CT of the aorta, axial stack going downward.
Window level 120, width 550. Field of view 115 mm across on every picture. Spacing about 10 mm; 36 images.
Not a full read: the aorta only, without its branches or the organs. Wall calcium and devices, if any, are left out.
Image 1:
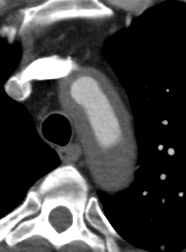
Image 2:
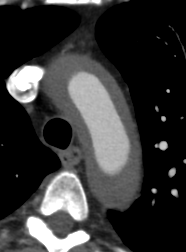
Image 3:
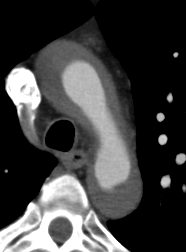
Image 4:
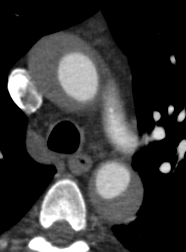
Images 1 to 4: ascending aorta, aortic arch and descending aorta.
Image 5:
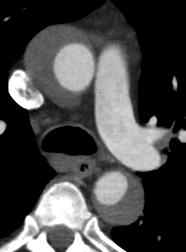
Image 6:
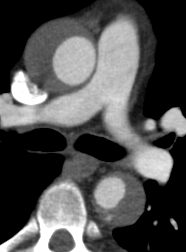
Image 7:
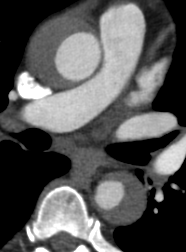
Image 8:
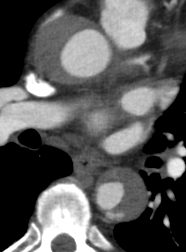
Images 5-8 pass through the ascending aorta and descending aorta.
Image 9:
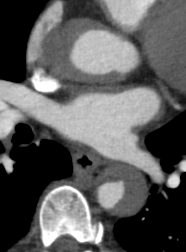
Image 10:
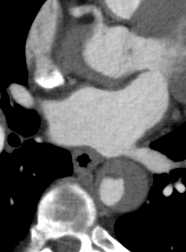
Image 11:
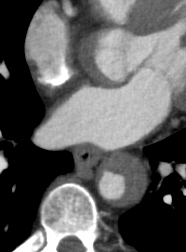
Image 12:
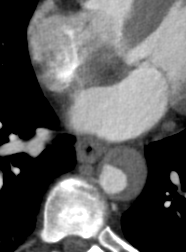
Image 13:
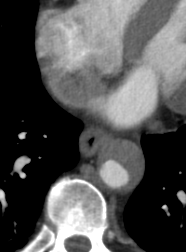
Images 9-13 pass through the ascending aorta and descending aorta.
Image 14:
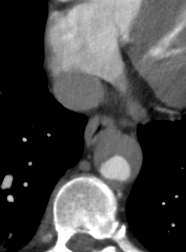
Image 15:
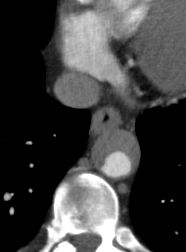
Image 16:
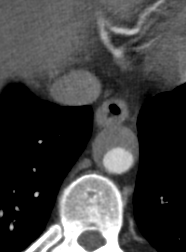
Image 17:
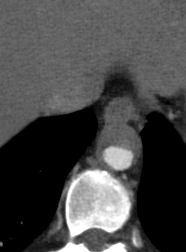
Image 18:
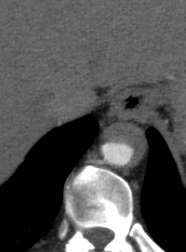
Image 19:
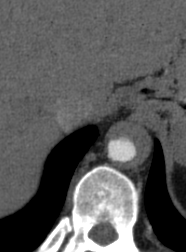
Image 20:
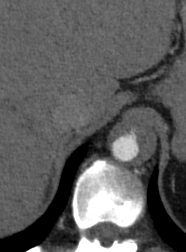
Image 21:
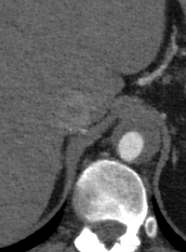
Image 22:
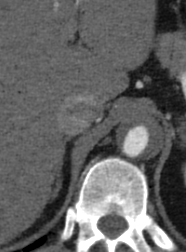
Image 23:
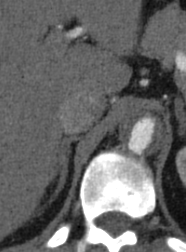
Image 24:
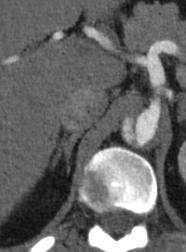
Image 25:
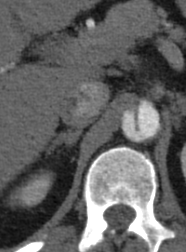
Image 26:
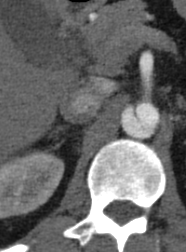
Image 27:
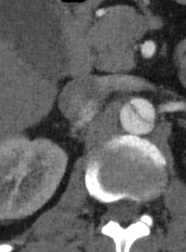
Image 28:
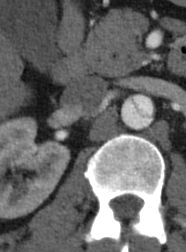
Images 26-28 pass through the abdominal aorta.
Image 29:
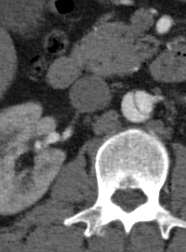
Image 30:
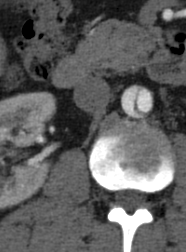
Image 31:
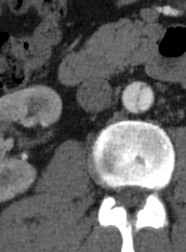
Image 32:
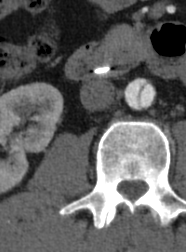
Images 29-32 pass through the abdominal aorta.
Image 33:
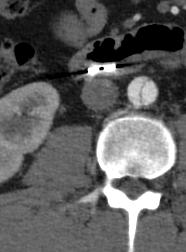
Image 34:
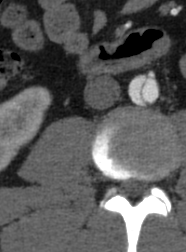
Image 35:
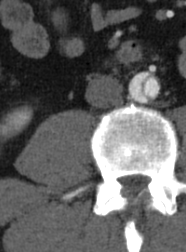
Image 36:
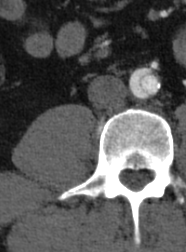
Images 33 to 36: abdominal aorta and aortic bifurcation.
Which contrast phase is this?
This is an arterial-phase CT angiogram.
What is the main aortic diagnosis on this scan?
Diagnosis for the scan as a whole: untreated aortic dissection.